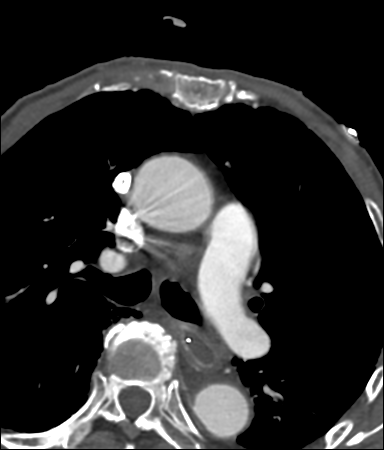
Axial CT angiogram image of the chest.
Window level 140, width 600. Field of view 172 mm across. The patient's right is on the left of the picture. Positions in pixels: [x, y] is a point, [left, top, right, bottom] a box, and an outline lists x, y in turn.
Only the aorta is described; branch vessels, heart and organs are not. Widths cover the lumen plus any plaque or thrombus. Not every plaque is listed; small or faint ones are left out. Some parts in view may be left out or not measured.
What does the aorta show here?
Ascending aorta: outline [160, 158, 182, 159, 203, 177, 209, 191, 209, 213, 194, 227, 171, 230, 150, 224, 135, 213, 132, 203, 135, 179, 145, 164]
- finding: single lumen, without aneurysm or stenosis
- size: diameter about 34 mm
- lumen: near 280 HU
Descending aorta: outline [218, 372, 238, 377, 251, 393, 252, 407, 248, 420, 229, 435, 204, 431, 194, 421, 189, 407, 194, 387, 207, 375]
- finding: not aneurysmal, dissected or narrowed
- size: measuring 28 by 28 mm
- lumen: outline [211, 386, 230, 387, 245, 401, 245, 422, 233, 434, 216, 434, 207, 428, 194, 410, 197, 396]
- non-calcified plaque or thrombus: [197, 420], on the right posterior side; outline [218, 372, 232, 374, 248, 387, 252, 400, 251, 409, 247, 408, 243, 396, 226, 384, 212, 384, 206, 387, 195, 397, 195, 404, 189, 407, 194, 387, 207, 375], along the anterior wall